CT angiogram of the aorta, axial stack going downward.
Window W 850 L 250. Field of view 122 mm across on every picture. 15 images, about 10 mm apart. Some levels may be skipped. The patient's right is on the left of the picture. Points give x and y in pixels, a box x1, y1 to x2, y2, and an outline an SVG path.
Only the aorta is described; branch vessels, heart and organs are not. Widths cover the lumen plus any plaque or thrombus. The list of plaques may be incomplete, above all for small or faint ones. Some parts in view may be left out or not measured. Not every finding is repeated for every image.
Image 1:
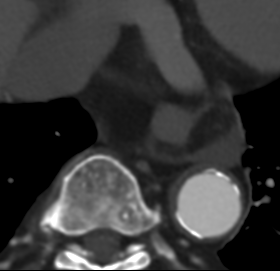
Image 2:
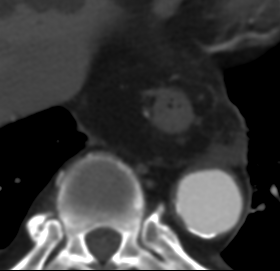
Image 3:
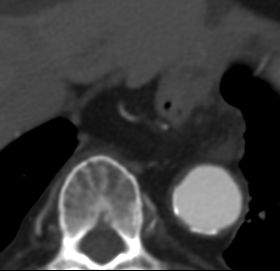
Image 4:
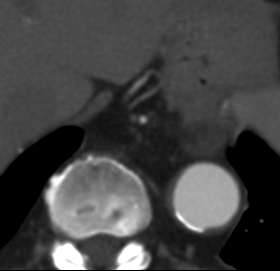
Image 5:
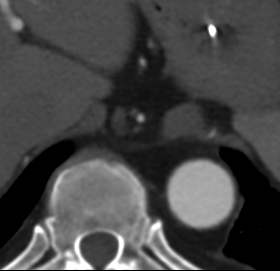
Image 4. Aorta x1=168 y1=161 x2=239 y2=231: mild dilatation, about 31 mm across. Non-calcified plaque or thrombus: (x=173, y=181), on the right anterior side. Wall calcification: (x=180, y=217), on the right posterior side.
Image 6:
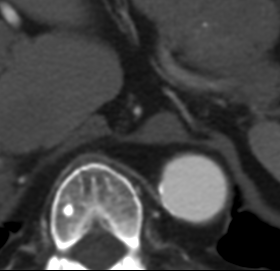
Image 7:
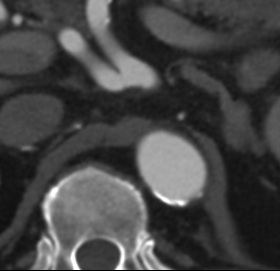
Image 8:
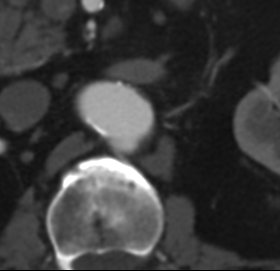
Image 7. Aorta x1=137 y1=130 x2=205 y2=205: wider than usual, short axis about 27 mm (oblique cut). Wall calcification: (x=165, y=199), along the posterior wall.
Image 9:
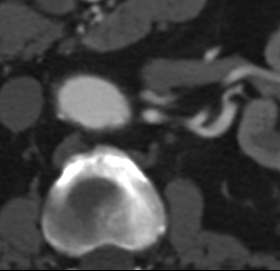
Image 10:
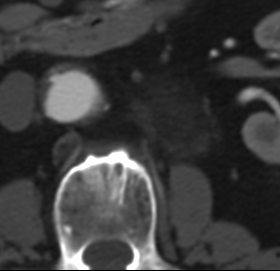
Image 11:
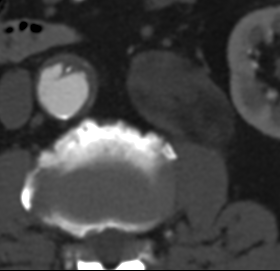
Image 11. Abdominal aorta x1=37 y1=60 x2=94 y2=119: wider than usual, measuring 27 by 25 mm. Lumen: (x=62, y=93). Non-calcified plaque or thrombus: (x=79, y=65), along the left anterior wall. Wall calcification: (x=64, y=116), on the posterior side.
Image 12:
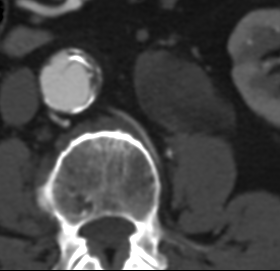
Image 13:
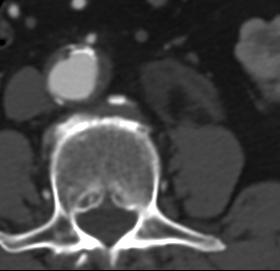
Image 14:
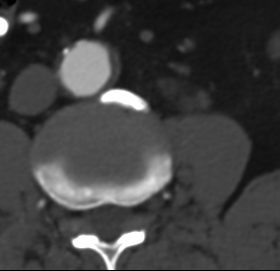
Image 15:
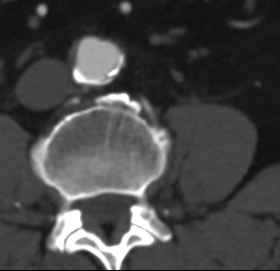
Image 14. Abdominal aorta x1=57 y1=41 x2=116 y2=97: wider than usual, measuring 28 by 24 mm. Lumen: (x=86, y=70).
IMPRESSION
Mild dilatation of the descending aorta and abdominal aorta, seen from images 1 to 14. No dissection or stenosis on these images. Atherosclerosis, with calcified plaque and non-calcified plaque or thrombus.